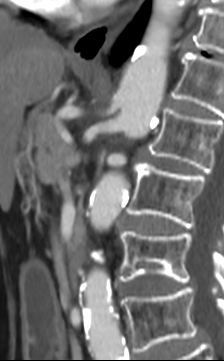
Sagittal CT angiogram reformat of the abdominal aorta.
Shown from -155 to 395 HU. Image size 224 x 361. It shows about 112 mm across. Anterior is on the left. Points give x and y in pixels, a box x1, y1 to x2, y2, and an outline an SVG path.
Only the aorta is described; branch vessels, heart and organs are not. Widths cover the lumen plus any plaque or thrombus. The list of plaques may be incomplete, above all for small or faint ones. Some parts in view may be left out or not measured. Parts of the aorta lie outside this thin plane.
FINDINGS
Aorta from the descending thoracic part to the diaphragm outline M158 0H187V4L167 44L170 72L168 83L162 85L156 123L144 133L130 135L117 128L120 75L147 33L146 9Z: single lumen, without aneurysm or stenosis, cut off-center by this plane. Contrast-filled lumen: outline M157 22L164 23L166 34L162 55L165 76L161 96L155 114L145 120L148 123V129L144 133L130 135L123 128L118 127V117L121 113L117 105L118 90L131 62L149 53L146 48L147 38Z, near 260 HU. Non-calcified wall material: outline M151 1L157 4V10L162 11L163 16L161 21L156 19L153 28L148 31L146 9Z; (x=167, y=71). Calcified plaque: (x=138, y=51); (x=154, y=122).
Abdominal aorta outline M106 176L122 177L128 192V200L107 225H96L89 214L90 197Z: no aneurysm, dissection or stenosis, up to about 16 mm wide on this picture. Calcified plaque: (x=92, y=198); (x=125, y=200).
Abdominal aorta outline M94 272H101L109 277L112 313L117 315L113 320L116 323L118 335L124 339L128 359H97L92 355L89 347L91 342L85 334L83 307L79 296L81 282L88 279Z: no aneurysm, dissection or stenosis, only partly in this plane. Contrast-filled lumen: (x=106, y=341). Calcified plaque: (x=86, y=325); (x=108, y=288); (x=116, y=315); (x=126, y=356).
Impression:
No aneurysm, dissection or stenosis here. Atherosclerosis, with calcified and non-calcified wall material.